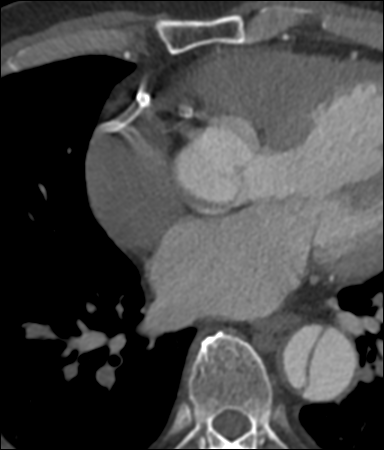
Axial CT angiogram image of the chest.
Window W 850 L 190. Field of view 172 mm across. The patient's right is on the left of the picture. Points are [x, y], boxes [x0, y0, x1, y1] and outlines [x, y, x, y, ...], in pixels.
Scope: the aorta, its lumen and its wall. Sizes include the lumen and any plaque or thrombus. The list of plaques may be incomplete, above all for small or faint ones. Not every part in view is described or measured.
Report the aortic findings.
[{"segment": "descending aorta", "location": "[284, 327, 354, 399]", "finding": "dissection, with two lumens", "size": "diameter about 32 mm", "true lumen": "outline [303, 327, 320, 327, 320, 330, 306, 355, 303, 368, 305, 383, 297, 387, 288, 378, 284, 352], on the right side", "false lumen": "[332, 365], on the left side, about 300 HU"}]